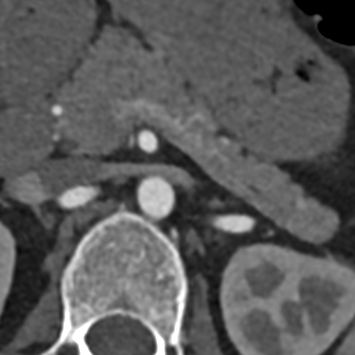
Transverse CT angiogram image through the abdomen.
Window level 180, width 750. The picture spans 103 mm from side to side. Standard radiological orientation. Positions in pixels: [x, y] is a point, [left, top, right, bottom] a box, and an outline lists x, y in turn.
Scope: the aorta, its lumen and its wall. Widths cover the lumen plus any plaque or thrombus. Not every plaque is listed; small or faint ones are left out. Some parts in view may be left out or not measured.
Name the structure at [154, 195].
Contrast-filled lumen of the abdominal aorta.
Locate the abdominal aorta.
[140, 179, 171, 213].
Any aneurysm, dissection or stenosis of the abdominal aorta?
Not aneurysmal, dissected or narrowed.
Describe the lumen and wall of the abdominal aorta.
Contrast-filled lumen: about 380 HU.
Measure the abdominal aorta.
Measuring 11 by 9 mm.